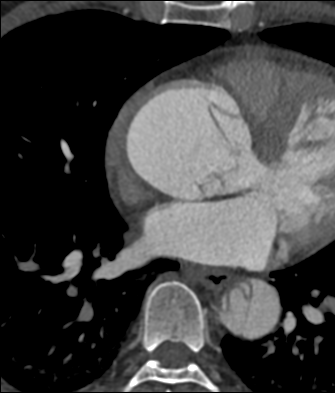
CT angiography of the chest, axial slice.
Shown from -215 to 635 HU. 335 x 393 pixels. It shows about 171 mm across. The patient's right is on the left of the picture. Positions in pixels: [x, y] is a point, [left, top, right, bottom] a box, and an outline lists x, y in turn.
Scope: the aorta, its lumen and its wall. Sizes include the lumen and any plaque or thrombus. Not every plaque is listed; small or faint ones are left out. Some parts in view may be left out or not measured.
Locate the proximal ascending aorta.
[130, 81, 245, 197].
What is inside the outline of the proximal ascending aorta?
True lumen: outline [218, 89, 233, 102, 243, 118, 245, 127, 243, 160, 233, 176, 219, 189, 202, 182, 193, 186, 187, 185, 181, 181, 182, 178, 192, 178, 216, 161, 217, 133, 204, 100, 211, 90, 216, 93], along the left wall, near 320 HU. False lumen: outline [176, 81, 199, 81, 215, 88, 211, 89, 203, 100, 216, 133, 215, 161, 196, 175, 180, 179, 180, 182, 187, 186, 193, 187, 202, 183, 215, 189, 213, 192, 199, 197, 176, 197, 156, 189, 138, 171, 130, 151, 130, 127, 136, 110, 156, 89], near 360 HU.
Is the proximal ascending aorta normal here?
Dissection, with two lumens.
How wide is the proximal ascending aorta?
60 x 59 mm.
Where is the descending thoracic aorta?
[220, 279, 278, 337].
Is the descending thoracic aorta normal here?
Dissected, with a true and a false lumen.
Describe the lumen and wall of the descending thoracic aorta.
True lumen: outline [241, 283, 247, 283, 249, 287, 246, 290, 242, 289, 241, 294, 230, 299, 231, 291, 239, 288], on the right anterior side; [253, 282], on the anterior side. False lumen: outline [262, 281, 273, 288, 277, 296, 277, 321, 267, 332, 257, 337, 245, 337, 241, 333, 233, 332, 220, 320, 220, 313, 229, 309, 229, 302, 236, 296, 243, 295, 246, 300, 250, 299, 253, 295, 253, 287], about 270 HU.
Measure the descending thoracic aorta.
Measuring 31 by 29 mm.
Stanford type A dissection, since it involves the ascending aorta.